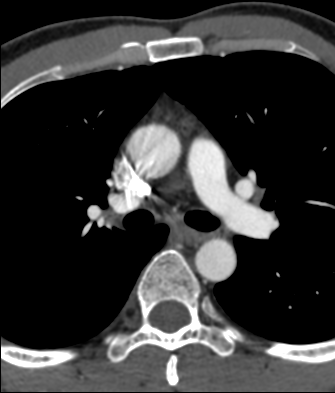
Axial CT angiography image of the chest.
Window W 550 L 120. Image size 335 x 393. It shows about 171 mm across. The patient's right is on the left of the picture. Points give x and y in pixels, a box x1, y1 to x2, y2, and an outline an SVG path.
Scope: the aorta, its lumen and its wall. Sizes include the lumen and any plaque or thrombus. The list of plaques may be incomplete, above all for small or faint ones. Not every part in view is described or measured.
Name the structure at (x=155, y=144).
Patent lumen of the ascending aorta.
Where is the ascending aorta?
x1=128 y1=126 x2=178 y2=176.
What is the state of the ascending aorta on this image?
Unremarkable.
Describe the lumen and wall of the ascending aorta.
Patent lumen: near 280 HU.
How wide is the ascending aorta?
About 26 mm across.
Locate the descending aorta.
x1=197 y1=240 x2=233 y2=279.
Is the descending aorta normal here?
Unremarkable.
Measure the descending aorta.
Measuring 21 by 19 mm.
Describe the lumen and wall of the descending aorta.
Patent lumen: about 260 HU.